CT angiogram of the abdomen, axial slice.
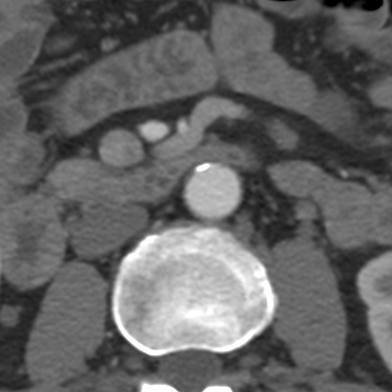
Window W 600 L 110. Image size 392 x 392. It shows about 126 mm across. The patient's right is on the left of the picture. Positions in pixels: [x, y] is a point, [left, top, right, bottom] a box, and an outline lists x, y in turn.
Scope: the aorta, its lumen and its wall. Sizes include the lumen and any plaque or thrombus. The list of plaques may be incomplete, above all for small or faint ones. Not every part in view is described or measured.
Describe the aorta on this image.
Abdominal aorta: [184, 165, 237, 216]
- finding: single lumen, without aneurysm or stenosis
- size: about 17 mm across
- wall calcification: [203, 167], on the right anterior side